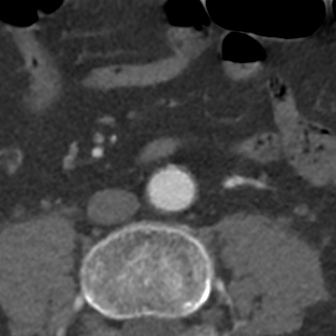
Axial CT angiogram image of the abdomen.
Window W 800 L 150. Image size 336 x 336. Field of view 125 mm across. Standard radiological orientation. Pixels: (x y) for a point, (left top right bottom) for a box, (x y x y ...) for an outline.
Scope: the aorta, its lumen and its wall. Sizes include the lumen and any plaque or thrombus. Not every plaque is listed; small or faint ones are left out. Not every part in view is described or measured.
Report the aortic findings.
Abdominal aorta: (149 168 192 209)
- finding: single lumen, without aneurysm or stenosis
- size: 16 x 16 mm
- patent lumen: about 330 HU